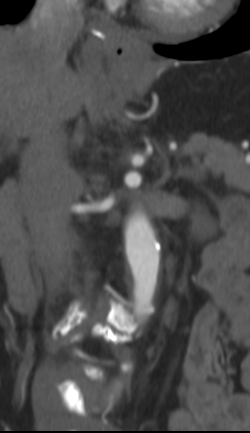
CT angiogram of the abdomen, coronal view.
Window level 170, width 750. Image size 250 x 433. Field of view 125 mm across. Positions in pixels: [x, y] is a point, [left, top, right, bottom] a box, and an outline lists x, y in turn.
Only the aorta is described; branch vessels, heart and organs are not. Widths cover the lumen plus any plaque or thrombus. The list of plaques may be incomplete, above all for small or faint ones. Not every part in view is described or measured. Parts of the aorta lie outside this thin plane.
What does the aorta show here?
[{"segment": "abdominal aorta", "location": "[125, 213, 162, 315]", "finding": "no aneurysm, dissection or stenosis", "size": "up to about 17 mm wide on this picture", "non-calcified wall material": "[130, 281]", "calcified plaque": "[157, 246]"}]